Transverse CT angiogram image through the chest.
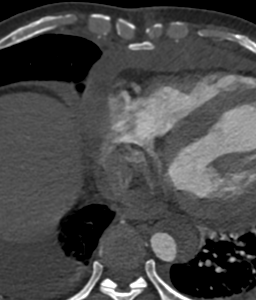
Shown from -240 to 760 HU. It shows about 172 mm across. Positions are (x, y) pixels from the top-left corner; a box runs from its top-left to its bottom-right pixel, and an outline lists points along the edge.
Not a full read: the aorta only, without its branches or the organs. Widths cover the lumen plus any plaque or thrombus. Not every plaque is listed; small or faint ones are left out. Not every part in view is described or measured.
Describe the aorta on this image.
Descending aorta (151, 217)-(197, 263): dissection, measuring 32 by 31 mm. True lumen: (163, 246), on the right posterior side. Non-calcified wall material: (183, 235), along the left anterior wall, near 40 HU.